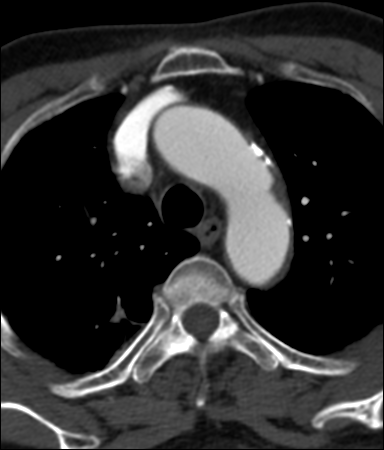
Transverse CT angiogram image through the upper chest.
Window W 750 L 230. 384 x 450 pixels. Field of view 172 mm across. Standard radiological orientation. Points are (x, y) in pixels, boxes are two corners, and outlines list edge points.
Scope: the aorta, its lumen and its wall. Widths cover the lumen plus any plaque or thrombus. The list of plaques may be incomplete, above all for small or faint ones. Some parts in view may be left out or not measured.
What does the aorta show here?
Aortic arch: outline (179, 105) (205, 107) (221, 114) (240, 132) (249, 135) (278, 167) (290, 213) (291, 260) (288, 268) (272, 284) (248, 284) (228, 267) (225, 260) (228, 224) (225, 201) (214, 189) (171, 168) (156, 149) (153, 140) (153, 125) (156, 119) (167, 108)
- finding: not aneurysmal, dissected or narrowed
- size: seen along its length, about 32 mm in width
- non-calcified wall material: outline (275, 166) (279, 169) (285, 190) (285, 198) (281, 200) (276, 198) (272, 190) (275, 179) (271, 168); outline (288, 251) (291, 251) (288, 268) (275, 282) (268, 284) (284, 264)
- wall calcification: (258, 151); (267, 161); (288, 221)